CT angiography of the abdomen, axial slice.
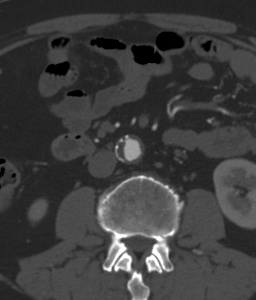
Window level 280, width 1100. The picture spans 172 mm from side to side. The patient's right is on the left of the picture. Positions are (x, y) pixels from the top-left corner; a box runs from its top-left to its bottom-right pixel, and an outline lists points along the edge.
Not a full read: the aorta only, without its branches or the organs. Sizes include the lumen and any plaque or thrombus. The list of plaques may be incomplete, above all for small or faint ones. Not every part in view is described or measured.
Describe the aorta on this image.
Abdominal aorta: (116, 135)-(142, 161)
- finding: wall thickening from plaque or thrombus, without a tight stenosis
- size: about 18 mm across
- patent lumen: outline (128, 137) (138, 142) (141, 152) (132, 160) (127, 160) (124, 155) (123, 148) (125, 139), taking 55% of the vessel's area
- non-calcified plaque or thrombus: outline (122, 140) (124, 140) (122, 156) (119, 151) (120, 142), on the right side